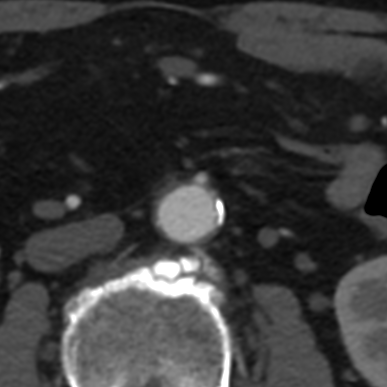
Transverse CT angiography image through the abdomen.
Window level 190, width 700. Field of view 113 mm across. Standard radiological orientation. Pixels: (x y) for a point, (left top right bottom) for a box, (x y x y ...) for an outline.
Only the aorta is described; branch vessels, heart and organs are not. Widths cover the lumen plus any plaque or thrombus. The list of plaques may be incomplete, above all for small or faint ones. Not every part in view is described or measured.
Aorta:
Abdominal aorta (162 188 223 240): single lumen, without aneurysm or stenosis, short axis about 15 mm (oblique cut). Contrast-filled lumen: near 280 HU. Calcified plaque: (219 206), on the left side.
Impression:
No aneurysm, dissection or stenosis here. Atherosclerosis, with aortic wall calcification.